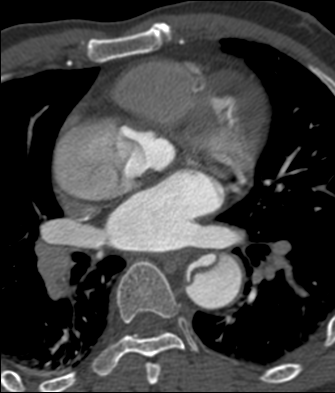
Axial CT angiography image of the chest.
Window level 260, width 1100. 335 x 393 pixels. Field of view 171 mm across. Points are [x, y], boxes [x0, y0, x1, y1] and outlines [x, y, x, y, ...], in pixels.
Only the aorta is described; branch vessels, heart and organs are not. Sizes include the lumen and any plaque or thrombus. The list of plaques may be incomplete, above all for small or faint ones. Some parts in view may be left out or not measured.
Aorta:
Descending aorta outline [208, 253, 232, 255, 241, 270, 239, 292, 231, 303, 218, 308, 198, 306, 185, 291, 187, 266, 201, 255]: dissection, with two lumens, 31 x 29 mm. True lumen: [207, 260], along the right anterior wall. False lumen: [216, 287], about 500 HU.
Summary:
Dissection of the descending aorta.